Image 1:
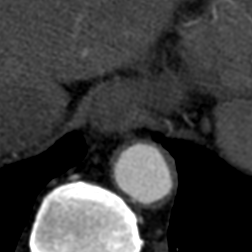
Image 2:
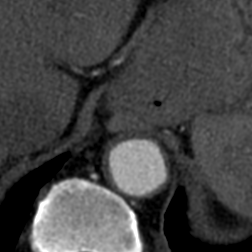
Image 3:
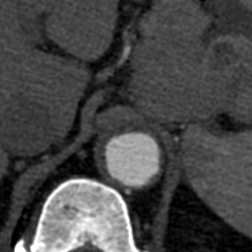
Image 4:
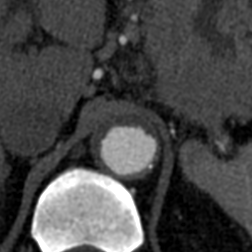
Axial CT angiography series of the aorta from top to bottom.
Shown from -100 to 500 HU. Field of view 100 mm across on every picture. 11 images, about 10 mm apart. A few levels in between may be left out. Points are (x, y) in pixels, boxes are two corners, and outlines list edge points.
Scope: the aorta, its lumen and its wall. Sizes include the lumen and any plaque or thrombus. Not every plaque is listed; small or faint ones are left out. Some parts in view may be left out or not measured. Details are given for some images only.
Image 3. Aorta (96, 126)-(160, 187): non-enhancing thickening of the wall, diameter about 25 mm. Contrast-filled lumen: (132, 158), taking 70% of the vessel's area. Wall thickening: (101, 151), on the right side.
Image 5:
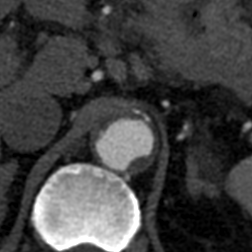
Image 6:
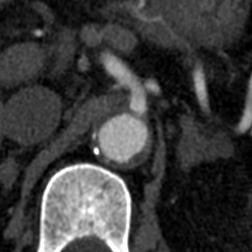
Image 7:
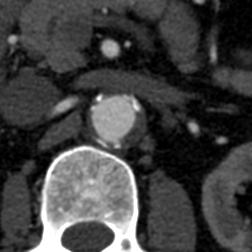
Image 6. Abdominal aorta (92, 96)-(154, 164): non-enhancing thickening of the wall, about 26 mm across. Contrast-filled lumen: (123, 136), taking 50% of the vessel's area. Wall thickening: (116, 110), along the anterior wall. Calcified plaque: (96, 151), along the right posterior wall.
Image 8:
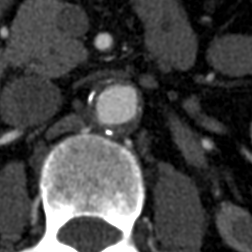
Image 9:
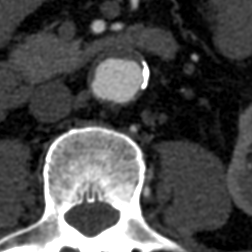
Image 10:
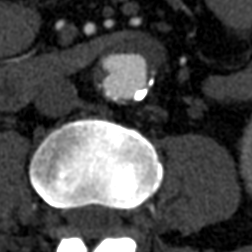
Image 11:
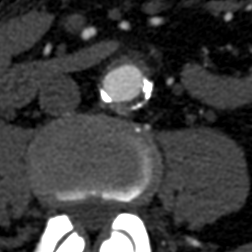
Image 9. Abdominal aorta (92, 47)-(150, 101): non-enhancing thickening of the wall, 24 x 22 mm. Contrast-filled lumen: (117, 80), taking 65% of the vessel's area. Wall thickening: (122, 53), along the anterior wall. Calcified plaque: (145, 74), along the left wall.
IMPRESSION
Non-enhancing wall thickening of the aorta, seen from images 1 to 11. Calcified plaque.